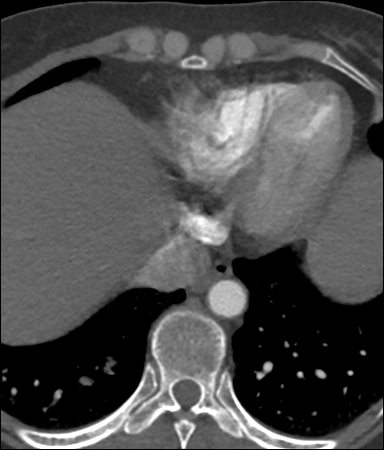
Transverse CT angiography image through the chest.
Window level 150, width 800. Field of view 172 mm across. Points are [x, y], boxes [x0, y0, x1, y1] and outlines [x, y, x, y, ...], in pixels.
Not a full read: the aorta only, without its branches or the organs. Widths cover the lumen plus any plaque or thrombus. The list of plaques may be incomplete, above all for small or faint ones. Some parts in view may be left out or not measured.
FINDINGS
Descending aorta [210, 282, 243, 314]: single lumen, without aneurysm or stenosis, measuring 16 by 15 mm.
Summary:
No aneurysm, dissection or stenosis here.